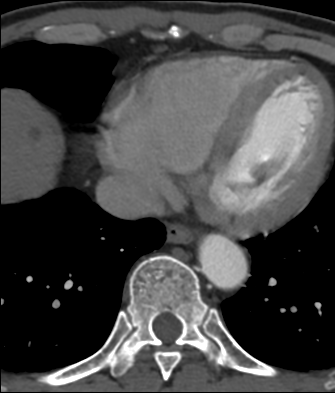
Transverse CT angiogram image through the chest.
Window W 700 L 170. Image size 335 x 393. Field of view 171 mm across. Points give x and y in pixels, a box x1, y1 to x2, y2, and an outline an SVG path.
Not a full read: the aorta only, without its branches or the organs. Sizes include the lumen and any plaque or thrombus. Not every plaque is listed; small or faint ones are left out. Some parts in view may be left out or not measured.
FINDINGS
Descending thoracic aorta outline M208 236L224 237L240 250L247 265V275L239 286L233 289H223L213 285L202 270L200 248Z: no aneurysm, dissection or stenosis, short axis about 22 mm (oblique cut). Patent lumen: about 310 HU.
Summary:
No aneurysm, dissection or stenosis here.